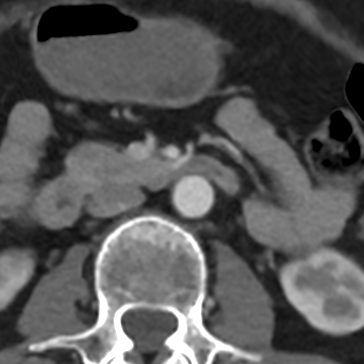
Axial CT angiogram image of the abdomen.
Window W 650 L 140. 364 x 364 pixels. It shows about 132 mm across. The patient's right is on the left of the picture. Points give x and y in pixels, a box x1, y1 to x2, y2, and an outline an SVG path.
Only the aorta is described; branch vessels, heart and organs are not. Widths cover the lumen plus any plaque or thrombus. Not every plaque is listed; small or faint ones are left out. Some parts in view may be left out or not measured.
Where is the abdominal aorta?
x1=174 y1=176 x2=212 y2=216.
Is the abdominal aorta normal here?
Single lumen, without aneurysm or stenosis.
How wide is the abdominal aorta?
Diameter about 15 mm.
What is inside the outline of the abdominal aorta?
Lumen: about 290 HU.